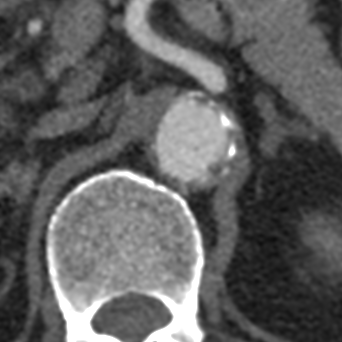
CT angiogram of the abdomen, axial slice.
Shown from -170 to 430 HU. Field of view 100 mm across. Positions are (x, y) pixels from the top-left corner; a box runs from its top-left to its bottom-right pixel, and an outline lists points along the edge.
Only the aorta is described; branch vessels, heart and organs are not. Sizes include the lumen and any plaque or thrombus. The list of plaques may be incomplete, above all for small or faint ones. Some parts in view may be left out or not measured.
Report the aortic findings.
[{"segment": "abdominal aorta", "location": "(154, 97)-(238, 183)", "finding": "single lumen, without aneurysm or stenosis", "size": "about 25 mm across", "contrast-filled lumen": "outline (181, 97) (192, 97) (198, 106) (213, 105) (220, 114) (219, 122) (228, 128) (226, 138) (232, 144) (206, 168) (205, 181) (182, 181) (165, 171) (158, 157) (159, 126), about 250 HU", "non-calcified wall material": "outline (218, 160) (222, 161) (223, 176) (207, 183) (207, 168), on the left posterior side", "wall calcification": "(225, 121), on the left anterior side; (232, 151), on the left side"}]